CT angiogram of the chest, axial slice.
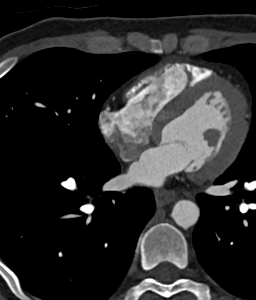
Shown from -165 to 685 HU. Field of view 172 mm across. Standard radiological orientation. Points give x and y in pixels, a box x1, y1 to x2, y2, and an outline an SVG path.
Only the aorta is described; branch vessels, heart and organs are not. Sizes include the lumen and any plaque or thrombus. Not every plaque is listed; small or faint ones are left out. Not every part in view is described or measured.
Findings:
Descending aorta outline M179 201H189L198 209L196 220L187 227L178 224L172 216L173 209Z: unremarkable, about 18 mm across. Contrast-filled lumen: near 390 HU.
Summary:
Normal aorta here.